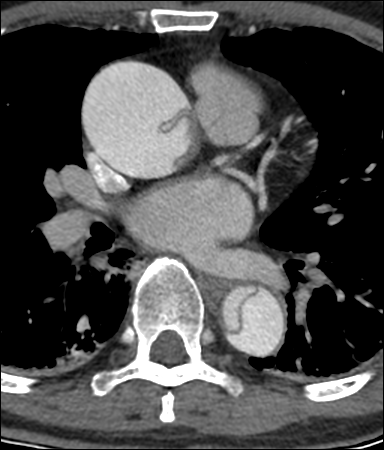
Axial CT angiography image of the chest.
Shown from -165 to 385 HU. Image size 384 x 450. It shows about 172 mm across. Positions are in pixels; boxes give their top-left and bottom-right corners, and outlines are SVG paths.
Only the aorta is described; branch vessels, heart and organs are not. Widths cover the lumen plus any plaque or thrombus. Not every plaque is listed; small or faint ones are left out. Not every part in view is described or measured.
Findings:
Ascending aorta outline M117 63H141L152 66L166 74L185 96L186 109L183 117L188 146L174 160L170 173L158 176H131L117 170L95 154L84 128L83 106L93 80L104 69Z: aneurysm with dissection, measuring 53 by 46 mm. True lumen: (x=182, y=126), on the left side, near 230 HU. False lumen: (x=125, y=109), around most of the circumference, about 240 HU.
Descending thoracic aorta outline M237 288H263L276 300L282 316V331L278 342L269 353H248L240 350L228 339L224 303Z: dissected, with a true and a false lumen, 32 x 26 mm. True lumen: (x=232, y=305), on the right anterior side. False lumen: outline M260 288L276 300L282 316V331L278 342L269 353L253 354L236 347L228 339V335H237L242 330L243 306L260 291Z, along the left posterior wall, near 270 HU.
Impression:
Aneurysm with dissection of the ascending aorta. Dissection of the descending thoracic aorta. The ascending aorta is involved: Stanford type A.